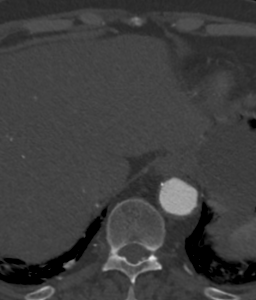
CT angiogram of the aorta, axial slice.
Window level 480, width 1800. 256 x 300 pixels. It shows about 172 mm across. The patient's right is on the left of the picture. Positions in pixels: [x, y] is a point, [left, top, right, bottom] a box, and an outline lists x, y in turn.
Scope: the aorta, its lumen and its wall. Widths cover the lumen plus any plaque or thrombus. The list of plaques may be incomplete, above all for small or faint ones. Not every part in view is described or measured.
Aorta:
Aorta [159, 177, 198, 218]: no aneurysm, dissection or stenosis, about 28 mm across. Patent lumen: about 710 HU. Wall calcification: [162, 184], along the right anterior wall.
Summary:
No aneurysm, dissection or stenosis here. Aortic wall calcification.